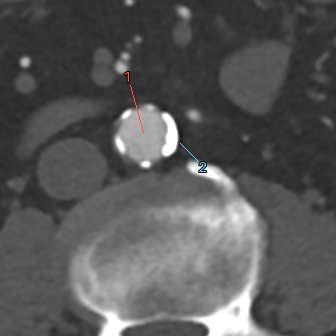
CT angiogram of the abdomen, axial slice.
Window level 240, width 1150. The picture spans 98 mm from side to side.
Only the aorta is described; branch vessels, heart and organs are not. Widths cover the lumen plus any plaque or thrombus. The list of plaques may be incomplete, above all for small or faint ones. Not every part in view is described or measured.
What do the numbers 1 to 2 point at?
1. Contrast-filled lumen of the abdominal aorta.
2. Wall calcification in the abdominal aorta.
No aneurysm, dissection or stenosis here. Atherosclerosis, with calcified plaque.